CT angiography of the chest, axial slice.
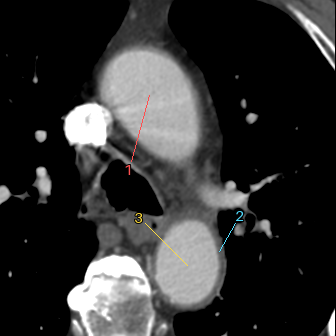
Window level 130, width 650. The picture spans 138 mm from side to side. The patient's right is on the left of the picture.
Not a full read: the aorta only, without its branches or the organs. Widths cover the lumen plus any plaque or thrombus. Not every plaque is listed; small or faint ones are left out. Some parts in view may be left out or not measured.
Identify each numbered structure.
1. Lumen of the ascending aorta.
2. Non-calcified plaque or thrombus in the descending aorta.
3. Lumen of the descending aorta.
No aneurysm, dissection or stenosis here. Atherosclerosis, with non-calcified plaque or thrombus.